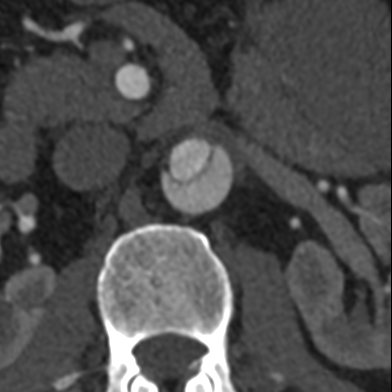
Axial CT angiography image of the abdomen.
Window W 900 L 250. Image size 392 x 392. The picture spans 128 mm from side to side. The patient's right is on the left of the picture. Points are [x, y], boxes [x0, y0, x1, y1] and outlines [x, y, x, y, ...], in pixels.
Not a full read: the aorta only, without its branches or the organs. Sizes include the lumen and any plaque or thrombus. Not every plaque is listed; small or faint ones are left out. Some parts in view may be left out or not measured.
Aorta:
Abdominal aorta outline [186, 140, 219, 148, 227, 158, 227, 190, 209, 208, 180, 208, 169, 199, 163, 187, 163, 177, 171, 167, 171, 152]: dissected, with a true and a false lumen, about 23 mm across. True lumen: [185, 160], on the right anterior side. False lumen: [209, 190], on the left posterior side, near 290 HU.
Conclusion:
Dissection of the abdominal aorta.